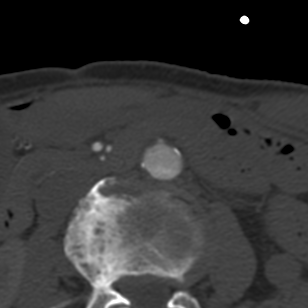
Axial CT angiogram image of the abdomen.
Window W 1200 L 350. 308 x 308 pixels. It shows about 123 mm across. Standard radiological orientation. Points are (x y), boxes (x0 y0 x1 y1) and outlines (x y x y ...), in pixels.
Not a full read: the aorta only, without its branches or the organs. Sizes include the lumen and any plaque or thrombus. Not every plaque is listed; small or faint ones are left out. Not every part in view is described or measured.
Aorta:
Abdominal aorta outline (156 143 173 143 180 150 182 168 170 180 154 178 142 166 144 151): not aneurysmal, dissected or narrowed, diameter about 16 mm. Wall calcification: (176 151), on the left anterior side.
Summary:
No aneurysm, dissection or stenosis here. Calcified plaque.